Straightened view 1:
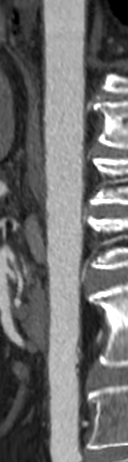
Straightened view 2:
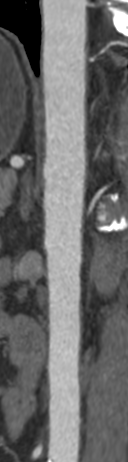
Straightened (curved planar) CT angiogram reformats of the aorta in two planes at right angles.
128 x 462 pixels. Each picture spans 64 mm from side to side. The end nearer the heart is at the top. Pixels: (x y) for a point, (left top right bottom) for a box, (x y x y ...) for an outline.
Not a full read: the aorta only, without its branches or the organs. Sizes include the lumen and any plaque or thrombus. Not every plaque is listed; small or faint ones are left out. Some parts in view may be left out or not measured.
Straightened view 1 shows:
Aorta from the descending thoracic part to the abdominal part (44 0 83 461): not aneurysmal, dissected or narrowed, greatest width here about 18 mm.
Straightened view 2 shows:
Aorta from the descending thoracic part to the abdominal part (43 0 86 461): no aneurysm, dissection or stenosis, greatest width here about 20 mm.
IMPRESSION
No aneurysm, dissection or stenosis here.